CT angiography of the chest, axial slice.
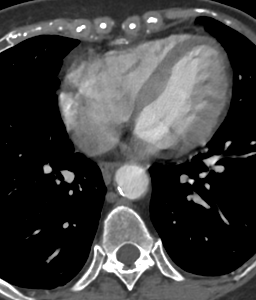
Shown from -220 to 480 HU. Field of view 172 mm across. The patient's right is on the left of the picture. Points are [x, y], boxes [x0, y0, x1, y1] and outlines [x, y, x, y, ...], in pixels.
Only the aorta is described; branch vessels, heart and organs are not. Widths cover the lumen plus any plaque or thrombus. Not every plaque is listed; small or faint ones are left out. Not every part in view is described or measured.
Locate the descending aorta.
[114, 164, 149, 200].
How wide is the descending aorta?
About 24 mm across.
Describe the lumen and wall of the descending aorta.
Contrast-filled lumen: about 310 HU. Wall calcification: [120, 190], along the right posterior wall.
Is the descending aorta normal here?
Single lumen, without aneurysm or stenosis.